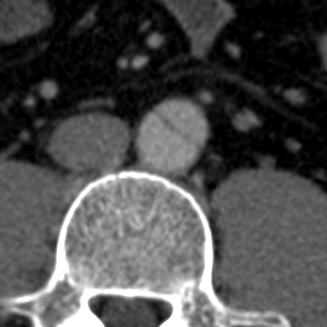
Axial CT angiogram image of the abdomen.
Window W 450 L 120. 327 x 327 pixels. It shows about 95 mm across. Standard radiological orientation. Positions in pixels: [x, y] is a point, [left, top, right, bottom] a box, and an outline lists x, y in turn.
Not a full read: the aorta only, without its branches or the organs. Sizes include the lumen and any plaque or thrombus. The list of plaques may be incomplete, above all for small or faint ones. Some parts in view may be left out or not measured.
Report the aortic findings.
Abdominal aorta outline [170, 102, 185, 102, 197, 112, 204, 121, 204, 139, 182, 168, 159, 170, 142, 153, 140, 128, 156, 109]: dissection, measuring 21 by 18 mm. True lumen: [185, 117], along the left anterior wall, about 130 HU. False lumen: outline [151, 115, 181, 134, 184, 143, 194, 146, 194, 156, 182, 168, 159, 170, 142, 153, 140, 128], on the right posterior side, near 150 HU.